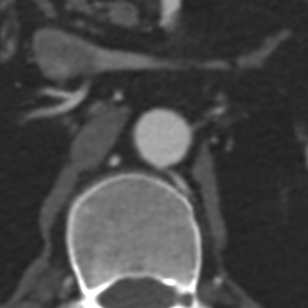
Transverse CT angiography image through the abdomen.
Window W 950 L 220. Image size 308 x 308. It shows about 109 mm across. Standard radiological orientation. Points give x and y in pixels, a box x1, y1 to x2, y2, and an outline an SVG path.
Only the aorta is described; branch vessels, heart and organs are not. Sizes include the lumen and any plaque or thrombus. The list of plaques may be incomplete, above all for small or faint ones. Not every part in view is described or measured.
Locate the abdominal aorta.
Outline M153 111L172 112L190 130L184 153L172 163H152L141 154L136 142L140 120Z.
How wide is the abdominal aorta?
Diameter about 19 mm.
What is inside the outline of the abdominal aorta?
Patent lumen: about 360 HU.
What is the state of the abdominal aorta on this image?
Not aneurysmal, dissected or narrowed.